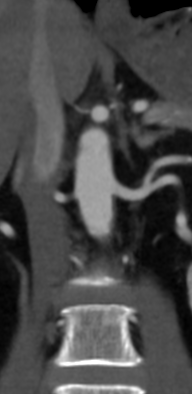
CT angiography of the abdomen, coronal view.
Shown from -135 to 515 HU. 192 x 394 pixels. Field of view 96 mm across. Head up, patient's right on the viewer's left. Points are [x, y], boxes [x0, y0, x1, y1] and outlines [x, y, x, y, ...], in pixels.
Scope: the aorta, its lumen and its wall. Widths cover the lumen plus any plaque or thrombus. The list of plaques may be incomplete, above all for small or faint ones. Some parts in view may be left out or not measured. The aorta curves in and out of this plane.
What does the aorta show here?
[{"segment": "abdominal aorta", "location": "[75, 130, 120, 236]", "finding": "not aneurysmal, dissected or narrowed", "size": "greatest width here about 19 mm"}]